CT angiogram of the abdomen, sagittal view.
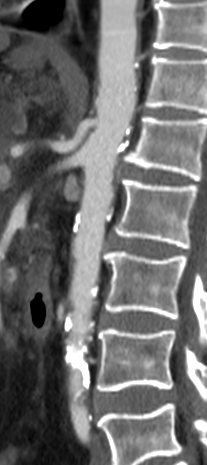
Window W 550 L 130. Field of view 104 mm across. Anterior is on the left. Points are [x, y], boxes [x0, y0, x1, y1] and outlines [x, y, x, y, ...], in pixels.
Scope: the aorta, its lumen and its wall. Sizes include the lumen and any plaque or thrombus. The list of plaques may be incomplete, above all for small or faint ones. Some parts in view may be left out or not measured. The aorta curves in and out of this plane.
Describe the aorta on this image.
Aorta from the descending thoracic part to the abdominal part [59, 0, 144, 415]: single lumen, without aneurysm or stenosis, up to about 22 mm wide on this picture. Lumen: outline [102, 76, 132, 94, 134, 101, 112, 166, 112, 195, 102, 224, 86, 317, 89, 328, 80, 349, 82, 358, 74, 364, 82, 388, 75, 393, 70, 363, 74, 357, 70, 346, 75, 310, 72, 285, 78, 262, 75, 239, 88, 182, 83, 159, 86, 143, 98, 127, 95, 119]; outline [102, 0, 136, 0, 133, 7, 135, 29, 133, 49, 135, 59, 133, 61, 135, 64, 133, 85, 135, 88, 133, 92, 103, 70, 100, 65, 103, 35]. Non-calcified plaque or thrombus: outline [63, 364, 67, 364, 72, 371, 71, 390, 74, 395, 71, 399, 74, 405, 70, 410, 65, 408, 67, 399, 64, 392, 67, 389, 63, 380, 66, 372, 61, 369]; outline [69, 234, 76, 235, 72, 250, 75, 258, 72, 283, 68, 279, 65, 268, 70, 265, 67, 262, 67, 252, 71, 250]; outline [137, 0, 144, 0, 140, 4, 142, 6, 140, 9, 141, 28, 139, 29, 142, 35, 140, 52, 135, 58, 134, 7]. Calcified plaque: [67, 325]; [69, 357]; [78, 218]; [86, 382]; [94, 291]; [122, 147].